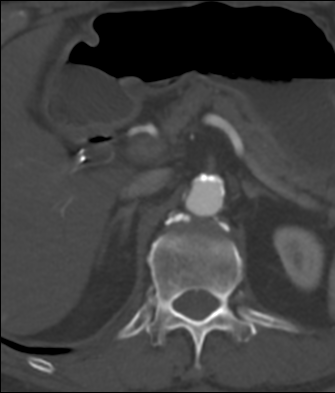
Transverse CT angiography image through the aorta.
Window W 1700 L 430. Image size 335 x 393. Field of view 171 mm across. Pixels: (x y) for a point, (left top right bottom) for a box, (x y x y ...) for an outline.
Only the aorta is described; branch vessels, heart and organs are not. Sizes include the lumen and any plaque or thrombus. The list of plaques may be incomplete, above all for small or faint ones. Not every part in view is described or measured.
Aorta:
Aorta (186 172 224 215): single lumen, without aneurysm or stenosis, short axis about 19 mm (oblique cut). Contrast-filled lumen: (205 199), along the posterior wall. Calcified plaque: (204 177), along the anterior wall.
IMPRESSION
No aneurysm, dissection or stenosis here. Atherosclerosis, with aortic wall calcification.